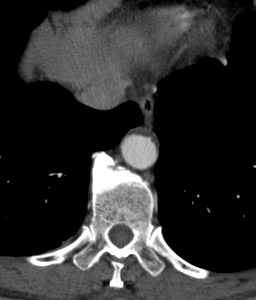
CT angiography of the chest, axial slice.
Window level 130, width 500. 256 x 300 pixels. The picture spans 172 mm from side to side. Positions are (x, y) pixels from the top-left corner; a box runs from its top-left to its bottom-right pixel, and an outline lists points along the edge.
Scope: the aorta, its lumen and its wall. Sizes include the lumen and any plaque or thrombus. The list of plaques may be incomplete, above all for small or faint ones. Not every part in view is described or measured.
Aorta:
Descending aorta (122, 128)-(158, 168): not aneurysmal, dissected or narrowed, 28 x 24 mm. Patent lumen: (139, 151), about 240 HU. Non-calcified wall material: (145, 132), along the left anterior wall, about 10 HU.
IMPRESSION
No aneurysm, dissection or stenosis here. Atherosclerosis, with non-calcified plaque or thrombus.